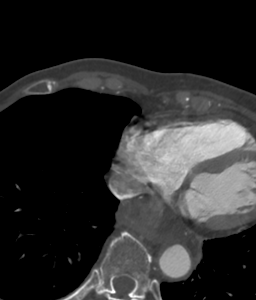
Transverse CT angiography image through the aorta.
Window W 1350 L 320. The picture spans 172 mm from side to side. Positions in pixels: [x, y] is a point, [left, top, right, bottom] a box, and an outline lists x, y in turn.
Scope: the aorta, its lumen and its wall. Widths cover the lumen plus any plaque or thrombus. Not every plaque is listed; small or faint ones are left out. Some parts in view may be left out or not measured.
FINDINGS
Aorta outline [167, 240, 175, 240, 183, 243, 192, 254, 194, 259, 194, 271, 187, 277, 182, 279, 165, 279, 158, 273, 160, 265, 158, 250]: single lumen, without aneurysm or stenosis, diameter about 27 mm. Contrast-filled lumen: outline [175, 245, 181, 246, 189, 258, 189, 268, 187, 271, 175, 277, 166, 274, 160, 266, 160, 258, 164, 252]. Non-calcified plaque or thrombus: [168, 244], nearly circumferential.
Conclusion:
No aneurysm, dissection or stenosis here. Atherosclerosis, with non-calcified plaque or thrombus.